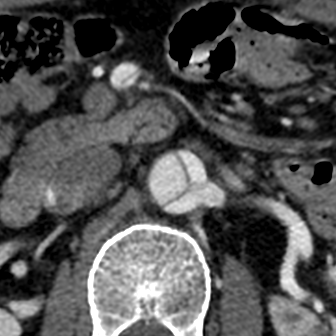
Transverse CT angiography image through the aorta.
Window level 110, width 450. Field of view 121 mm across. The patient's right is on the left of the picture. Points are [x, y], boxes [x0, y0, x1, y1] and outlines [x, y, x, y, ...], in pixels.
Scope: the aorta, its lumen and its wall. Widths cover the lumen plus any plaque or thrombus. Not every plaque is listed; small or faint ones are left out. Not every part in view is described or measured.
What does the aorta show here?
Aorta [151, 152, 220, 211]: dissection, with two lumens, measuring 25 by 21 mm. True lumen: outline [168, 154, 180, 164, 186, 185, 173, 198, 160, 203, 151, 190, 151, 173], on the right side. False lumen: [210, 194], on the left side, about 250 HU.